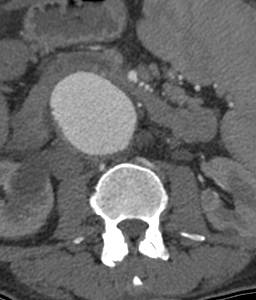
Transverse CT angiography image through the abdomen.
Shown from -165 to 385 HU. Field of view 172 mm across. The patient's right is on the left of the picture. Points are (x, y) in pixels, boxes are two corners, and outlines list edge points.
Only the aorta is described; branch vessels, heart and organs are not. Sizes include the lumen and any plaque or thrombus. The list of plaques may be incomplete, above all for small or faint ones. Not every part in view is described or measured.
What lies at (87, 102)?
Contrast-filled lumen of the abdominal aorta.
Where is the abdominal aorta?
(50, 70)-(136, 154).
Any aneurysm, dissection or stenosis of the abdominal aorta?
Aneurysmal dilatation.
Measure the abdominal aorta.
Short axis about 50 mm (oblique cut).
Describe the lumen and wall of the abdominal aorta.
Contrast-filled lumen: near 200 HU. Non-calcified plaque or thrombus: (113, 82), on the left anterior side, about 50 HU.